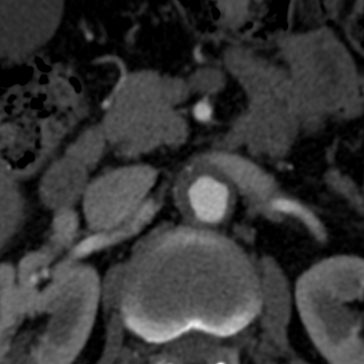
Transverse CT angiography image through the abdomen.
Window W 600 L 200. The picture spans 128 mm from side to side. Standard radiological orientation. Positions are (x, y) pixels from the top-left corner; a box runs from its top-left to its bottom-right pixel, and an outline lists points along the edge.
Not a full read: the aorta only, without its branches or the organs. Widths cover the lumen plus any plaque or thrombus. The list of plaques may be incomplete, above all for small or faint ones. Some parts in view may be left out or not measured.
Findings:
Abdominal aorta (174, 164)-(234, 224): thickened wall, lumen only mildly narrowed, about 22 mm across. Patent lumen: outline (199, 177) (210, 177) (226, 187) (226, 208) (216, 222) (197, 218) (191, 205) (189, 189), taking 45% of the vessel's area. Non-calcified plaque or thrombus: (183, 183), along the right anterior wall.
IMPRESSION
Wall thickening (plaque or thrombus) of the abdominal aorta.